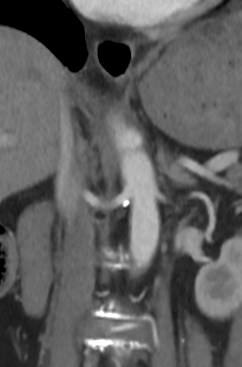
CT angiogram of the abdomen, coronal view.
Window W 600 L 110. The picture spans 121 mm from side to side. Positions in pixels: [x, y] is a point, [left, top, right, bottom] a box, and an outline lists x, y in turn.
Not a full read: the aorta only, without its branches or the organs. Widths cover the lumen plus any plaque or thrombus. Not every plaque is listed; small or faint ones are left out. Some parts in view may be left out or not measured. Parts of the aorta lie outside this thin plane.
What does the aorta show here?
Abdominal aorta outline [115, 126, 133, 128, 138, 132, 141, 138, 139, 147, 151, 165, 156, 186, 154, 192, 157, 214, 156, 245, 144, 266, 143, 273, 127, 272, 129, 269, 127, 260, 132, 253, 133, 207, 126, 201, 120, 201, 126, 182, 122, 173, 122, 153, 116, 145]: single lumen, without aneurysm or stenosis, only partly in this plane. Non-calcified wall material: outline [131, 257, 135, 265, 144, 270, 143, 273, 128, 272, 128, 259], about 80 HU. Wall calcification: [127, 202].